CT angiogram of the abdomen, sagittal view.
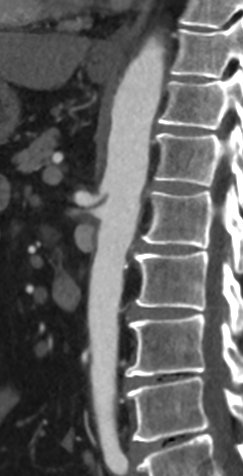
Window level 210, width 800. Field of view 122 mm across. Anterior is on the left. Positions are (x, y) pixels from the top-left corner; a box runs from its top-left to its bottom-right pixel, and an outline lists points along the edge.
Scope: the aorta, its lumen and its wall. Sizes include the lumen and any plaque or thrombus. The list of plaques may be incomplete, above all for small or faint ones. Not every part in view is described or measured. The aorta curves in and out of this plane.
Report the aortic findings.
Aorta from the diaphragm to the abdominal part outline (149, 39) (162, 46) (161, 87) (150, 125) (137, 222) (122, 269) (114, 423) (98, 423) (94, 402) (86, 398) (92, 364) (88, 299) (100, 227) (92, 212) (103, 204) (101, 198) (94, 198) (102, 195) (99, 189) (107, 165) (112, 99) (128, 66): single lumen, without aneurysm or stenosis, greatest width here about 22 mm.